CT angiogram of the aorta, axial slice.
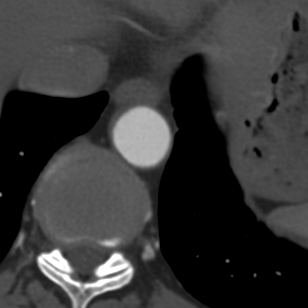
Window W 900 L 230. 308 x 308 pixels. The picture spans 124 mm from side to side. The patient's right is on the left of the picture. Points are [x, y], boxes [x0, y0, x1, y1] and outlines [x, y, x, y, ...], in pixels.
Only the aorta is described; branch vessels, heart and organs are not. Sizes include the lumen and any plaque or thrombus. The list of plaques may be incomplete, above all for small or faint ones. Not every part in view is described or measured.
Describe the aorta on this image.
Aorta [114, 108, 169, 165]: single lumen, without aneurysm or stenosis, 24 x 22 mm. Lumen: about 410 HU.